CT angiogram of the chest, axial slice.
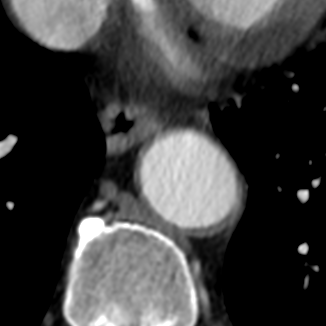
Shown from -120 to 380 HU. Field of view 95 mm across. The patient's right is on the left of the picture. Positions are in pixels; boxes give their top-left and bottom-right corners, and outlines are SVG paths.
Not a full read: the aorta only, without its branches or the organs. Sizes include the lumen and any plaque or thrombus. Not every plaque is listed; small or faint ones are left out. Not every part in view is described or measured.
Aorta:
Descending aorta outline M173 130L201 134L217 143L239 167V204L213 230L183 232L172 228L150 206L141 190V155L160 134Z: not aneurysmal, dissected or narrowed, about 30 mm across. Lumen: near 280 HU.
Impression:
No aneurysm, dissection or stenosis here.